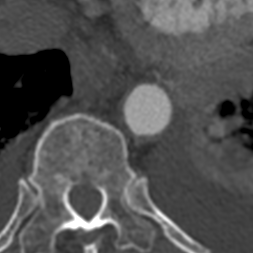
Transverse CT angiogram image through the aorta.
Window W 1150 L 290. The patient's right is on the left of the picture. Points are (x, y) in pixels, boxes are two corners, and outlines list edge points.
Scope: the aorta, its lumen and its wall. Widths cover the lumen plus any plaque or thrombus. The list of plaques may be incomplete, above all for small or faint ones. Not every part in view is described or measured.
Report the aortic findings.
Aorta: (123, 83)-(172, 135)
- finding: single lumen, without aneurysm or stenosis